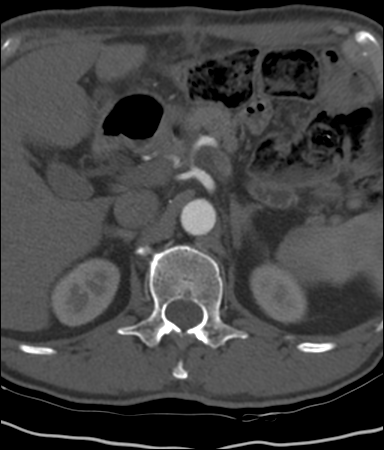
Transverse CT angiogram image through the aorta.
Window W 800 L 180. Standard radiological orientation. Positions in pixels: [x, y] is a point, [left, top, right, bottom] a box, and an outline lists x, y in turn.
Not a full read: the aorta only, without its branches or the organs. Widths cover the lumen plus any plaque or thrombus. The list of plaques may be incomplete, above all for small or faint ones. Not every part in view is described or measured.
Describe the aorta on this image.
Aorta outline [196, 200, 206, 201, 213, 210, 215, 219, 204, 233, 191, 233, 186, 230, 182, 221, 183, 209]: not aneurysmal, dissected or narrowed.